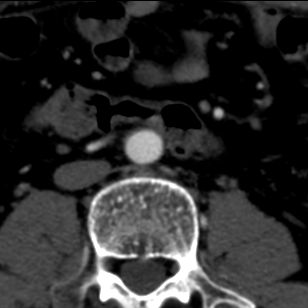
Transverse CT angiography image through the abdomen.
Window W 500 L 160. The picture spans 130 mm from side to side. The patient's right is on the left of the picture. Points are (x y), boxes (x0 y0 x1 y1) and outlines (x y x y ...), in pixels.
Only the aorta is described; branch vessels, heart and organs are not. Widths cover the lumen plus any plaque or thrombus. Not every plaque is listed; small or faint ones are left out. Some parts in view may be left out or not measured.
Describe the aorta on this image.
Abdominal aorta: outline (140 131 151 131 161 141 159 154 147 162 132 159 127 152 129 139)
- finding: no aneurysm, dissection or stenosis
- size: about 14 mm across